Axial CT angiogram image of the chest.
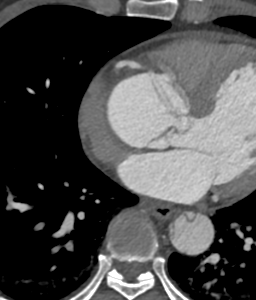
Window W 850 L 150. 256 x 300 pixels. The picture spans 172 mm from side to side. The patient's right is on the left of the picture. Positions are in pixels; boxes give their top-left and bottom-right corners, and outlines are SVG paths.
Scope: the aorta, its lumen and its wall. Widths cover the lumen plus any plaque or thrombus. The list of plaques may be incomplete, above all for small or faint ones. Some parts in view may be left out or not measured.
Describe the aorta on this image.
Proximal ascending aorta x1=107 y1=71 x2=185 y2=149: dissection, diameter about 53 mm. True lumen: outline M161 74L170 79L177 86L183 97L185 106L183 123L177 134L171 140L161 134L149 136L140 132L141 130L153 128L165 118L166 92L161 83Z, on the left side, near 320 HU. False lumen: outline M142 71L158 73L160 83L165 92V114L164 118L153 127L141 129L139 132L149 137L161 135L170 140L159 147L150 149L133 147L122 141L113 131L107 114L109 97L115 86L125 77Z, near 370 HU.
Descending thoracic aorta x1=170 y1=212 x2=213 y2=254: dissected, with a true and a false lumen, about 29 mm across. True lumen: outline M182 214L185 216V219L175 226V220Z, on the right anterior side; (x=189, y=214), on the anterior side. False lumen: (x=193, y=237), about 280 HU.
Stanford type A dissection, since it involves the ascending aorta.